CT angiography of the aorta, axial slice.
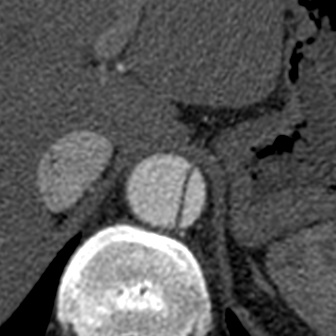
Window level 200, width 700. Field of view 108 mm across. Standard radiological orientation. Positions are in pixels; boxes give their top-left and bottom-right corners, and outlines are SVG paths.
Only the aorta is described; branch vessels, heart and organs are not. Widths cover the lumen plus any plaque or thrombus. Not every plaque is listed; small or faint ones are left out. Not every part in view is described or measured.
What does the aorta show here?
Aorta: x1=128 y1=155 x2=204 y2=227
- finding: dissection, with two lumens
- size: measuring 25 by 23 mm
- true lumen: outline M193 171L202 179L204 201L197 216L189 224H183L182 211Z, on the left side
- false lumen: (x=159, y=179), along the right anterior wall, about 290 HU